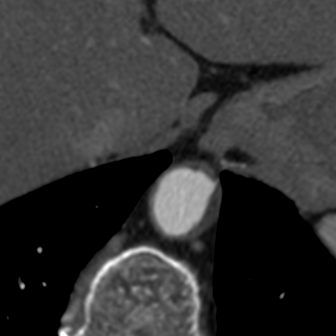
Axial CT angiogram image of the aorta.
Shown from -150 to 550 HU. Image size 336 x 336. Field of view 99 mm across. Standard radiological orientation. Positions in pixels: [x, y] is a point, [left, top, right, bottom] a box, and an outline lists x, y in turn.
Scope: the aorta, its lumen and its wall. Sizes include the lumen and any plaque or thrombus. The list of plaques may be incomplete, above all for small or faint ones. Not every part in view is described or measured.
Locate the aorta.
[147, 160, 219, 236].
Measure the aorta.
Measuring 23 by 20 mm.
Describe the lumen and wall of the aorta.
Contrast-filled lumen: outline [179, 167, 201, 170, 215, 184, 200, 220, 186, 234, 170, 236, 154, 220, 152, 199, 158, 181], about 310 HU. Non-calcified wall material: [193, 165], on the anterior side; outline [215, 190, 219, 192, 219, 208, 199, 230, 196, 225], on the left posterior side.
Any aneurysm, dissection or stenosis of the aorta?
Single lumen, without aneurysm or stenosis.